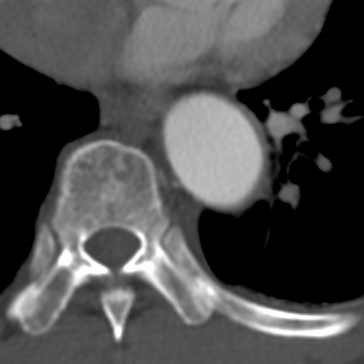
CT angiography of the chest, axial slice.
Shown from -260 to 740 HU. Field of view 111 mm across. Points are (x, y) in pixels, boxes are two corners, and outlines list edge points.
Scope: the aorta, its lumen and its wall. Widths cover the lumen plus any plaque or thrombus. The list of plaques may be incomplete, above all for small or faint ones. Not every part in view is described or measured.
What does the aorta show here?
Descending aorta outline (193, 98) (227, 100) (247, 116) (267, 163) (262, 187) (251, 198) (240, 202) (206, 200) (179, 177) (166, 142) (166, 123): not aneurysmal, dissected or narrowed, about 27 mm wide, cut at a slant.